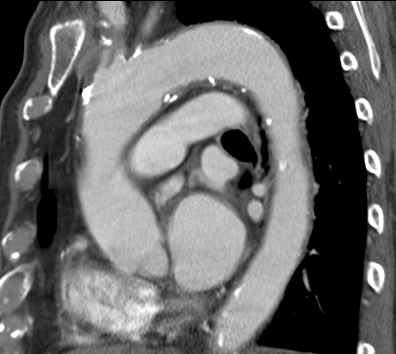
Oblique sagittal (candy-cane) CT angiography reformat of the thoracic aorta.
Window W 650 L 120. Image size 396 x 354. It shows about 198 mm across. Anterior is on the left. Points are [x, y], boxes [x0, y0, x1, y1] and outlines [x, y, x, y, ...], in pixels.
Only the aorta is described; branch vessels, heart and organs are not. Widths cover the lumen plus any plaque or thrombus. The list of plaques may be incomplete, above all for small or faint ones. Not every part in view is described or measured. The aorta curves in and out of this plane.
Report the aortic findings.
Aorta from the ascending part to the descending thoracic part: [76, 24, 308, 351]
- finding: borderline in width in the ascending part, below aneurysm size; no dissection or stenosis
- size: up to about 36 mm wide on this picture
- non-calcified plaque or thrombus: [163, 105]; [253, 97]
- wall calcification: [86, 92]; [137, 52]; [166, 98]; [211, 80]; [249, 31]; [269, 121]